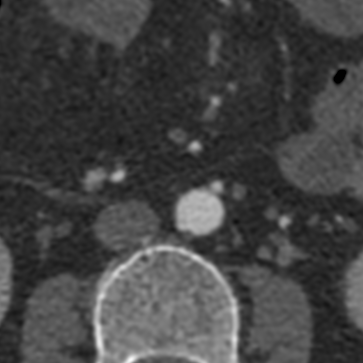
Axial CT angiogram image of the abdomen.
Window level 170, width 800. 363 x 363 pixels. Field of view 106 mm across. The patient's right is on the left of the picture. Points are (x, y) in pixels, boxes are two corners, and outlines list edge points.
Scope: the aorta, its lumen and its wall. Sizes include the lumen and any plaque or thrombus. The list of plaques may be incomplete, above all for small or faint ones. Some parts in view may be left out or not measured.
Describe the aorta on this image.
Abdominal aorta: (179, 194)-(220, 232)
- finding: not aneurysmal, dissected or narrowed
- size: diameter about 12 mm